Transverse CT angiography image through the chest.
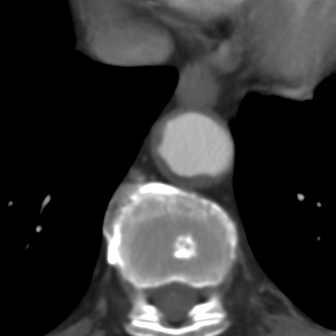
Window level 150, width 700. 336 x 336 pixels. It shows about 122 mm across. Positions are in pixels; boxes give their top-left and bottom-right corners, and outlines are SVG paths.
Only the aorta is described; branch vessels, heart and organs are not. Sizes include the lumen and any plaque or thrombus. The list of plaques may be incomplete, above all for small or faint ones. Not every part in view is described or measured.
FINDINGS
Descending aorta x1=152 y1=108 x2=232 y2=186: single lumen, without aneurysm or stenosis, diameter about 29 mm. Lumen: outline M185 113L207 117L226 134L230 157L220 171L182 175L174 171L159 152L165 137V126Z. Non-calcified wall material: (x=176, y=113), on the right anterior side; (x=197, y=179), along the posterior wall.
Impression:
No aneurysm, dissection or stenosis here. Atherosclerosis, with non-calcified plaque or thrombus.